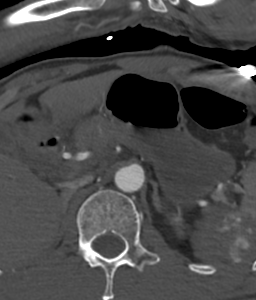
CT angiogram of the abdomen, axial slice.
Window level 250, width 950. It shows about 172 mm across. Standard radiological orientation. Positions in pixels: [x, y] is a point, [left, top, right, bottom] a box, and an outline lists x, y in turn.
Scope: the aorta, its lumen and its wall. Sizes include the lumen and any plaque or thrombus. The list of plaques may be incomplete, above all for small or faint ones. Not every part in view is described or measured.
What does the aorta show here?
Abdominal aorta [115, 164, 143, 191]: unremarkable, about 19 mm across. Patent lumen: near 410 HU.